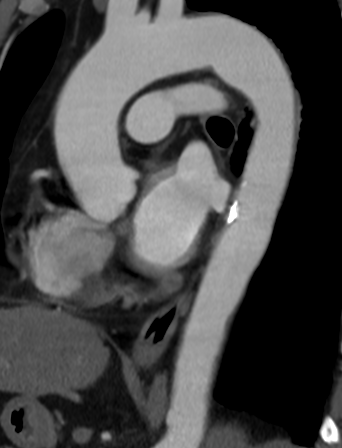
CT angiogram, oblique sagittal view along the aortic arch.
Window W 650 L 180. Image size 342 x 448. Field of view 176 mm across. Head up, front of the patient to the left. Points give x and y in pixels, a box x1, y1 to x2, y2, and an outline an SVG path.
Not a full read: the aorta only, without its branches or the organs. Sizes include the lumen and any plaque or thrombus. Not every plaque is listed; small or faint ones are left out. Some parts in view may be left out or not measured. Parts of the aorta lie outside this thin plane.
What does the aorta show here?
Aorta from the ascending part to the diaphragm: x1=56 y1=4 x2=293 y2=447
- finding: not aneurysmal, dissected or narrowed
- size: up to about 34 mm wide on this picture
- wall calcification: (x=232, y=211)